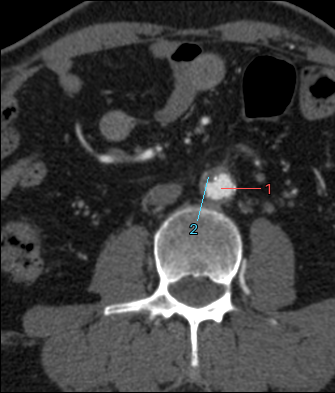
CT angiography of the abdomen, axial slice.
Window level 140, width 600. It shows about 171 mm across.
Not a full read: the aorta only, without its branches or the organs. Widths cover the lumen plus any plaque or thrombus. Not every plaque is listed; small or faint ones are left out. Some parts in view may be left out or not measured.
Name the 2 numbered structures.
1. Contrast-filled lumen of the abdominal aorta.
2. Non-calcified plaque or thrombus in the abdominal aorta.
Wall thickening (plaque or thrombus) of the abdominal aorta.